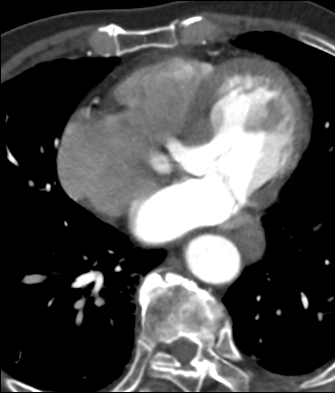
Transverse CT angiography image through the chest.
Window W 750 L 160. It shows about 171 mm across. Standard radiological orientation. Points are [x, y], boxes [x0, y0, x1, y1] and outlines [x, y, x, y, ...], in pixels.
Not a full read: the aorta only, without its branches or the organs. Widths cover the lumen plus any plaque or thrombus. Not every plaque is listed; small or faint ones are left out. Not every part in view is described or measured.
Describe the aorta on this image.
Descending aorta: [185, 234, 240, 283]
- finding: single lumen, without aneurysm or stenosis
- size: measuring 30 by 25 mm